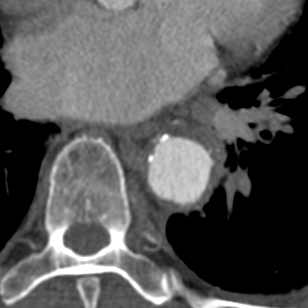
Transverse CT angiogram image through the chest.
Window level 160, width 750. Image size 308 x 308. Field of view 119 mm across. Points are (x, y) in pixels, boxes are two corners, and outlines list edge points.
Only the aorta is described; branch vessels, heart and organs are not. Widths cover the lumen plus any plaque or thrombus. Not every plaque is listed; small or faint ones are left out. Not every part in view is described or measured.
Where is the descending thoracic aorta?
Outline (182, 133) (207, 134) (223, 152) (223, 173) (209, 195) (193, 208) (172, 208) (165, 204) (156, 195) (146, 175) (147, 159) (154, 145).
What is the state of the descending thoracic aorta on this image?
Single lumen, without aneurysm or stenosis.
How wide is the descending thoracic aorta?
Diameter about 30 mm.
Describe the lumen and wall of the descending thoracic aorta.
Lumen: outline (174, 139) (200, 146) (211, 161) (204, 188) (193, 201) (176, 201) (174, 197) (165, 197) (162, 192) (158, 194) (149, 180) (152, 156), about 350 HU. Non-calcified plaque or thrombus: outline (182, 133) (207, 134) (223, 152) (223, 173) (209, 195) (193, 208) (172, 208) (162, 201) (164, 197) (174, 198) (176, 202) (193, 202) (208, 180) (212, 164) (208, 153) (200, 145) (179, 138) (178, 135), on the left side, about 60 HU. Calcified plaque: (151, 159), on the right side.